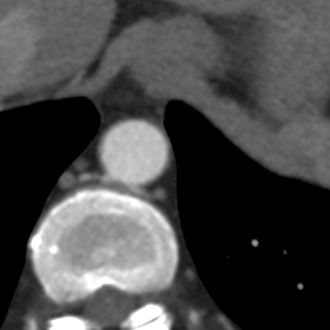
Axial CT angiography image of the chest.
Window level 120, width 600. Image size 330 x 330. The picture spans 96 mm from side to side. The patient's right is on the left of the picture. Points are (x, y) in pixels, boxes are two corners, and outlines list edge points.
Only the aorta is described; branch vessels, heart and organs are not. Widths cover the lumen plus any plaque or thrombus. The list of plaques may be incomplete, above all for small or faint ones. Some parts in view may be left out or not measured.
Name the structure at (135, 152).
Lumen of the descending thoracic aorta.
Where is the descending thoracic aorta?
(104, 121)-(167, 182).
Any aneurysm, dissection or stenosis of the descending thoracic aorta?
Normal.
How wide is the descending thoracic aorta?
About 18 mm across.
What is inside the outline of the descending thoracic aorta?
Lumen: about 270 HU.